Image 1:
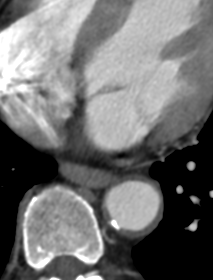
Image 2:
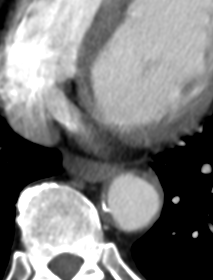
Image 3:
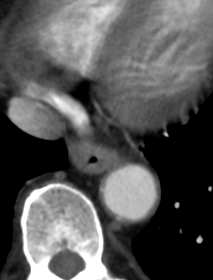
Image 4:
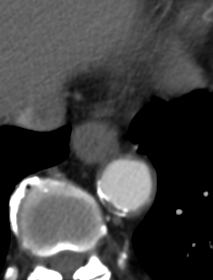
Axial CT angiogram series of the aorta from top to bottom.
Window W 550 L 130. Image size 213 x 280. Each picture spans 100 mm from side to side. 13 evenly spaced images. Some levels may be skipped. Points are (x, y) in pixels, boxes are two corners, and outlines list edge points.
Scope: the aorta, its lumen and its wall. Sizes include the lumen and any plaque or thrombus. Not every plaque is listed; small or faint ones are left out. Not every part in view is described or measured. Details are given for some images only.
Image 1. Descending aorta (106, 181)-(158, 229): single lumen, without aneurysm or stenosis, about 24 mm across. Wall calcification: (114, 223), on the right posterior side.
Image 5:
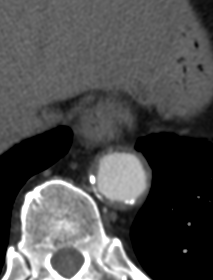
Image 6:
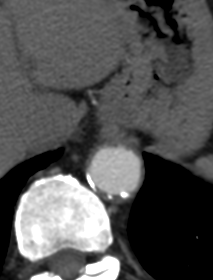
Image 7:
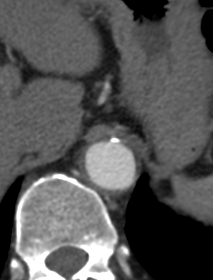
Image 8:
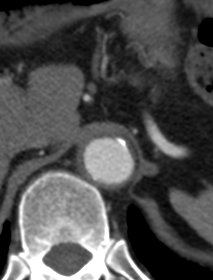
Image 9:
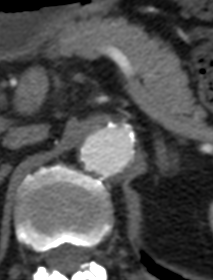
Image 9. Aorta (79, 121)-(135, 178): mildly dilated, about 27 mm across. Contrast-filled lumen: (108, 150). Non-calcified wall material: (128, 166), on the left posterior side. Wall calcification: (110, 125), on the anterior side; (131, 135), on the left anterior side.
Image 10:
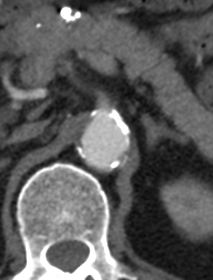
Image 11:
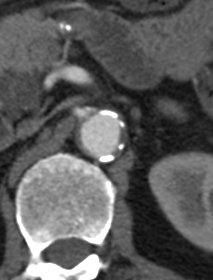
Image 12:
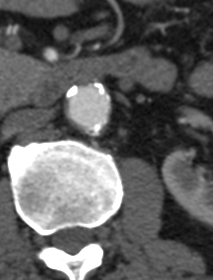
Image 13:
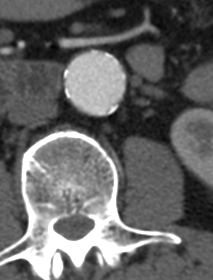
Image 13. Abdominal aorta (63, 50)-(124, 115): aneurysmal, measuring 30 by 29 mm. Wall calcification: (66, 72), on the right side; (68, 95), along the right wall.
Impression:
Aneurysm of the abdominal aorta, seen on image 13, widest on image 13 (short axis about 29 mm). Mild dilatation of the aorta, seen on image 9. Calcified plaque and non-calcified plaque or thrombus.